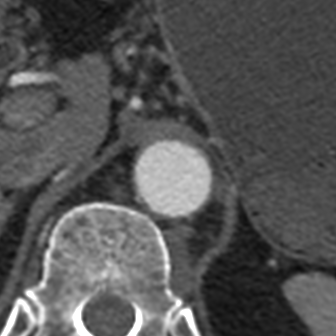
CT angiography of the aorta, axial slice.
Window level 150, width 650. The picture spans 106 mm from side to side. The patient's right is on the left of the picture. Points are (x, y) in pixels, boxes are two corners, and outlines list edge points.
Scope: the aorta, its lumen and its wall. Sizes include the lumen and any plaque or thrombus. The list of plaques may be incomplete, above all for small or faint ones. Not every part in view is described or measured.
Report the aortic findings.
Aorta: outline (155, 139) (187, 142) (202, 152) (211, 168) (208, 198) (187, 217) (166, 217) (152, 212) (138, 198) (133, 170) (142, 150)
- finding: no aneurysm, dissection or stenosis
- size: measuring 26 by 24 mm